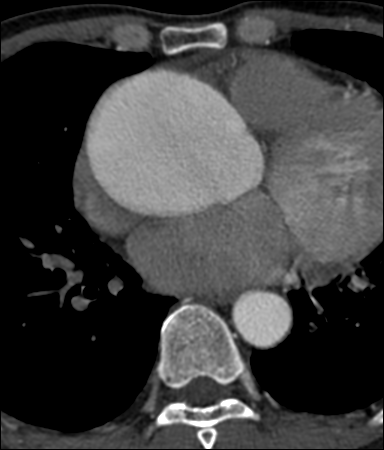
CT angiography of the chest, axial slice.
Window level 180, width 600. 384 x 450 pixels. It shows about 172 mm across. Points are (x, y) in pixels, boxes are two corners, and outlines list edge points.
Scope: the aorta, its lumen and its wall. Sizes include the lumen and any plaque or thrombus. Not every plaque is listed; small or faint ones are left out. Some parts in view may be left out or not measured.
FINDINGS
Proximal ascending aorta (89, 74)-(260, 210): aneurysm, about 60 mm wide, cut at a slant.
Descending aorta (233, 290)-(290, 347): single lumen, without aneurysm or stenosis, about 26 mm across. Lumen: about 300 HU.
Summary:
Aneurysm of the proximal ascending aorta.